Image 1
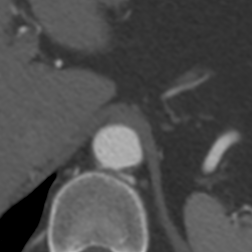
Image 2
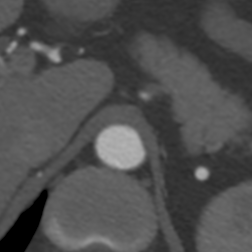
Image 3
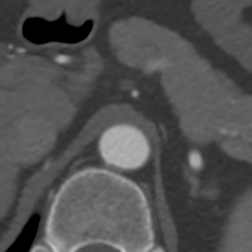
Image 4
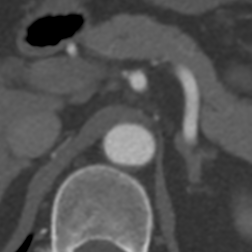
Consecutive axial CT angiogram images running from head to feet.
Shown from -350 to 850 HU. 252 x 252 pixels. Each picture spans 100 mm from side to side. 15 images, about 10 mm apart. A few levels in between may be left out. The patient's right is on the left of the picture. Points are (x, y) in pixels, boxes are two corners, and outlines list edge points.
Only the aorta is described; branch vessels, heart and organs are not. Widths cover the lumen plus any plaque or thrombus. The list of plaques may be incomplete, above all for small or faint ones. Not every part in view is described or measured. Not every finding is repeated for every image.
Image 1. Aorta outline (110, 124) (123, 124) (137, 133) (142, 158) (134, 166) (106, 169) (94, 154) (94, 136): not aneurysmal, dissected or narrowed, 20 x 18 mm.
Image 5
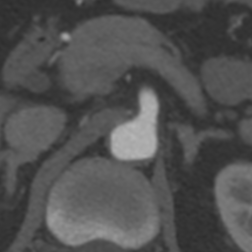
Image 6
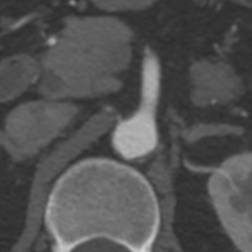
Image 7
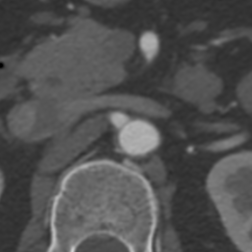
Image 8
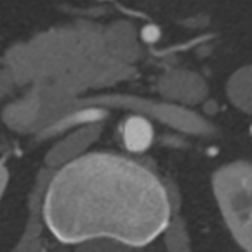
Image 8. Abdominal aorta outline (126, 114) (136, 114) (150, 124) (152, 138) (144, 150) (123, 149) (114, 140) (112, 125): not aneurysmal, dissected or narrowed, 17 x 15 mm. Lumen: (137, 133). Non-calcified wall material: (118, 138), on the right side.
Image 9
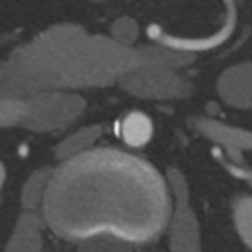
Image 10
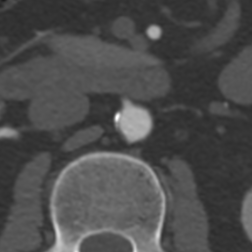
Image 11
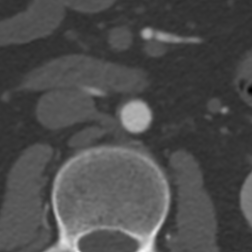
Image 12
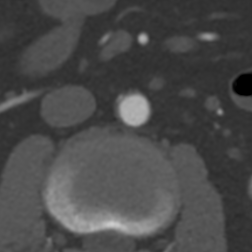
Image 12. Abdominal aorta outline (124, 91) (139, 91) (147, 99) (149, 114) (140, 125) (128, 125) (114, 113) (114, 103): no aneurysm, dissection or stenosis, measuring 15 by 14 mm. Lumen: (134, 110).
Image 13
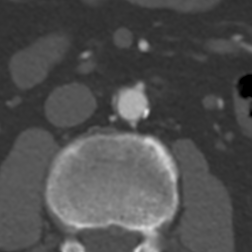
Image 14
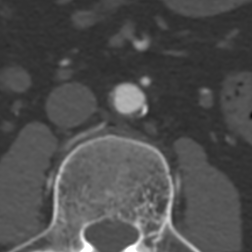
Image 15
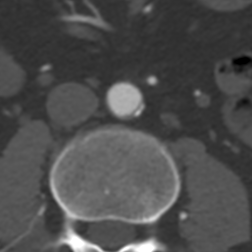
Image 13. Abdominal aorta outline (121, 84) (132, 84) (145, 96) (147, 115) (144, 118) (128, 122) (112, 109) (112, 93): not aneurysmal, dissected or narrowed, short axis about 13 mm (oblique cut). Lumen: (132, 104). Calcified plaque: (146, 111), on the left posterior side.
IMPRESSION
No aneurysm, dissection or stenosis on these images. Atherosclerosis, with calcified and non-calcified wall material.